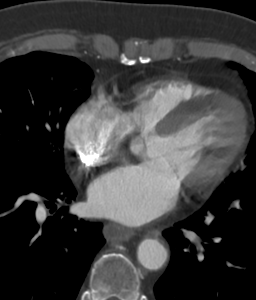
CT angiogram of the chest, axial slice.
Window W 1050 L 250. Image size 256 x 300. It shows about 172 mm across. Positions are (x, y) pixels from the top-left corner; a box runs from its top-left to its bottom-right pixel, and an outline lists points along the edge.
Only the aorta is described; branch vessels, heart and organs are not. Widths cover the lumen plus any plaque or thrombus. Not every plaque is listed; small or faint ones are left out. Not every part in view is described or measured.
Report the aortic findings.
Descending thoracic aorta: (138, 238)-(168, 268)
- finding: single lumen, without aneurysm or stenosis
- size: measuring 22 by 21 mm
- lumen: near 420 HU
- non-calcified plaque or thrombus: (163, 243), on the left anterior side, near 80 HU